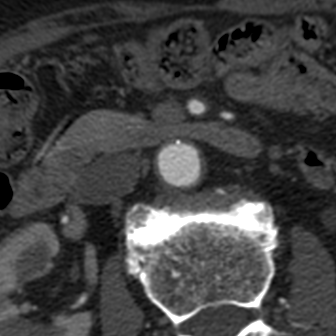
Axial CT angiography image of the abdomen.
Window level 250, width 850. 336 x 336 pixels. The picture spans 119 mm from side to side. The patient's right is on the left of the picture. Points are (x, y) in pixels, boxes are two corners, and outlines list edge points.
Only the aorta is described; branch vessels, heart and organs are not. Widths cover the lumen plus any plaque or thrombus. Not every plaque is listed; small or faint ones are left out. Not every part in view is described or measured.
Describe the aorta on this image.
[{"segment": "abdominal aorta", "location": "(155, 140)-(209, 194)", "finding": "no aneurysm, dissection or stenosis", "size": "measuring 20 by 19 mm", "patent lumen": "outline (179, 143) (191, 145) (199, 159) (199, 175) (188, 186) (176, 186) (164, 180) (158, 168) (158, 154) (162, 148) (173, 146) (174, 149), about 390 HU", "non-calcified wall material": "outline (199, 148) (209, 159) (209, 174) (205, 182) (189, 194) (174, 194) (167, 190) (163, 181) (176, 187) (188, 187) (198, 178), along the left posterior wall, about 40 HU", "calcified plaque": "(178, 142), along the anterior wall"}]